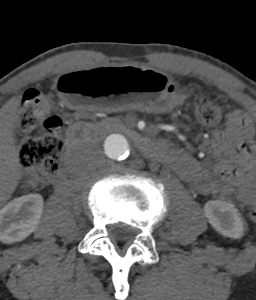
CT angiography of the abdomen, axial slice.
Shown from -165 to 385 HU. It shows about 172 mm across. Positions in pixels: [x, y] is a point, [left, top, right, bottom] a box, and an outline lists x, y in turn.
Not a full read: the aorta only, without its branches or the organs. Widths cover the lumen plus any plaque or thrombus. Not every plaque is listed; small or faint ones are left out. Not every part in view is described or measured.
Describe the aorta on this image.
Abdominal aorta: [104, 134, 128, 160]
- finding: not aneurysmal, dissected or narrowed
- size: measuring 19 by 16 mm
- calcified plaque: [125, 154], along the left posterior wall